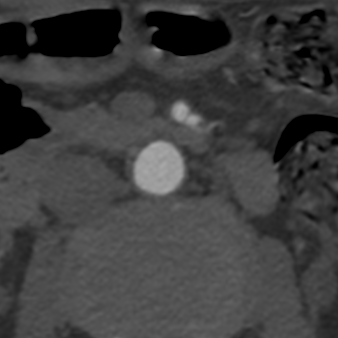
Transverse CT angiogram image through the abdomen.
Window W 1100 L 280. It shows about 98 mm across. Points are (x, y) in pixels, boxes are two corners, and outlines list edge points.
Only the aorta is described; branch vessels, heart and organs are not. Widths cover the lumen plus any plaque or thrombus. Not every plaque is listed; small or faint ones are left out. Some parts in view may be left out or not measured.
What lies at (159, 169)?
Lumen of the abdominal aorta.
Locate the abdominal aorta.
(136, 143)-(181, 192).
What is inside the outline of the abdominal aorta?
Lumen: about 410 HU.
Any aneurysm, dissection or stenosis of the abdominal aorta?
No aneurysm, dissection or stenosis.
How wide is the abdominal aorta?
15 x 13 mm.